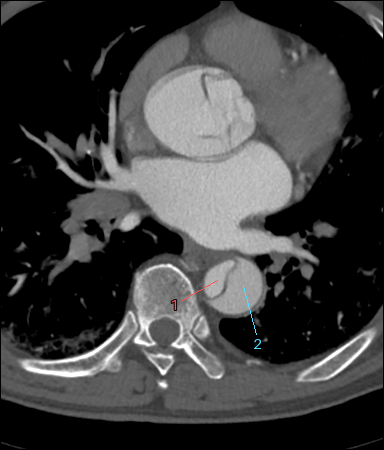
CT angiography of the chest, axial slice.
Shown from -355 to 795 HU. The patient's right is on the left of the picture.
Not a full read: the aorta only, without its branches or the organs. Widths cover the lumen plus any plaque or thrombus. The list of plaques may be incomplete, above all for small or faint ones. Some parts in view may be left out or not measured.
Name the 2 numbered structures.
1. True lumen of the descending aorta.
2. False lumen of the descending aorta.
Dissection of the descending aorta.